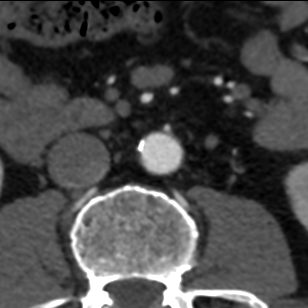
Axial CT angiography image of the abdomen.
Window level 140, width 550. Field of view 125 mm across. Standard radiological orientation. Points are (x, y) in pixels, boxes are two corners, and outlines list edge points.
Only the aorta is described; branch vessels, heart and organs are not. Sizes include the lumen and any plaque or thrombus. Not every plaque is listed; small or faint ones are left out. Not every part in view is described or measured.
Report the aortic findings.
Abdominal aorta (139, 133)-(181, 172): not aneurysmal, dissected or narrowed, measuring 18 by 16 mm. Calcified plaque: (140, 147), along the right wall.